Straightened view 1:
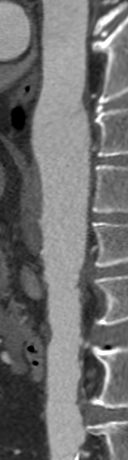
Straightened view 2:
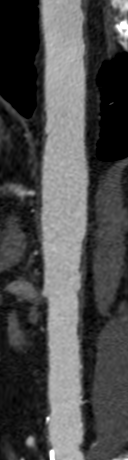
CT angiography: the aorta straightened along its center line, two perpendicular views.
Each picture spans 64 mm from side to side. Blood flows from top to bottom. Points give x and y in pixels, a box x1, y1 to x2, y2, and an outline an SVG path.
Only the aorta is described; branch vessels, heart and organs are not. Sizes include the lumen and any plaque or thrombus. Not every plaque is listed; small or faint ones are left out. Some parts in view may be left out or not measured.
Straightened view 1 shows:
Aorta from the descending thoracic part to the abdominal part x1=33 y1=0 x2=89 y2=459: no aneurysm, dissection or stenosis, greatest width here about 27 mm. Non-calcified wall material: outline M78 381L81 382L80 392L82 394L80 407L75 404Z; outline M81 267L85 269L82 273L84 287L79 291L75 285Z; outline M83 88L88 92L87 104L85 109L81 110L79 101Z. Wall calcification: (x=76, y=459).
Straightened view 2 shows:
Aorta from the descending thoracic part to the abdominal part x1=42 y1=0 x2=86 y2=459: no aneurysm, dissection or stenosis, greatest width here about 22 mm. Non-calcified wall material: (x=79, y=328); (x=81, y=269). Wall calcification: (x=48, y=419); (x=52, y=459).
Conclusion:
No aneurysm, dissection or stenosis here. Atherosclerosis, with calcified plaque and non-calcified plaque or thrombus.